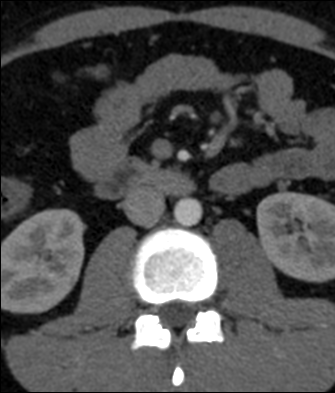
CT angiography of the abdomen, axial slice.
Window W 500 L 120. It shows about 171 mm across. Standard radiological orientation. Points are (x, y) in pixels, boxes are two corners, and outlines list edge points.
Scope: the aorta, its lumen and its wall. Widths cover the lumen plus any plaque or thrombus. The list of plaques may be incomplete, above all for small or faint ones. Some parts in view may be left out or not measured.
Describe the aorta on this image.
Abdominal aorta (176, 199)-(201, 224): unremarkable, diameter about 14 mm.